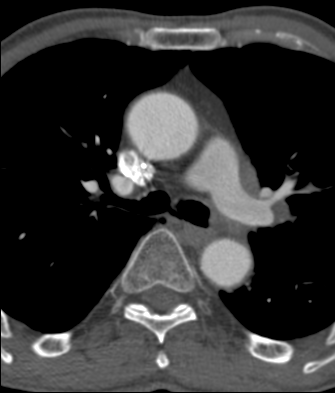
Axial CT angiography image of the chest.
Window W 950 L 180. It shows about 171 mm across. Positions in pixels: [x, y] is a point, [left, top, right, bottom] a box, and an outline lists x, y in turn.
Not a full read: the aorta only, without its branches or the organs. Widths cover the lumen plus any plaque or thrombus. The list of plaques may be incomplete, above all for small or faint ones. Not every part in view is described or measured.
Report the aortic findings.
Ascending aorta [128, 92, 197, 159]: borderline in width, below aneurysm size; no dissection or stenosis, about 35 mm across. Lumen: near 380 HU.
Descending thoracic aorta [202, 240, 249, 285]: not aneurysmal, dissected or narrowed, diameter about 24 mm.